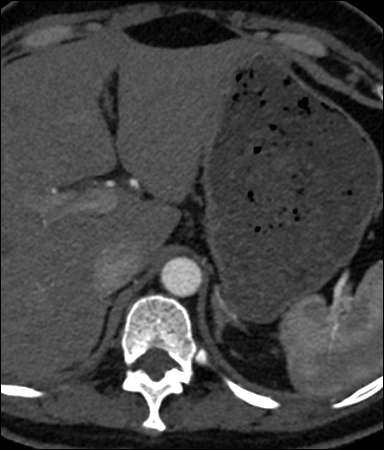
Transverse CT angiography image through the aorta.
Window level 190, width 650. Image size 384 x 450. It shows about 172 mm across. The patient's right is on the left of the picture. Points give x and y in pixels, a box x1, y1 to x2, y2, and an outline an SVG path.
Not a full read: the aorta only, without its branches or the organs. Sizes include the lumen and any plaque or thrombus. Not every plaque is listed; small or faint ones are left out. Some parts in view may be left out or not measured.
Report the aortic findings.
Aorta x1=162 y1=260 x2=201 y2=296: no aneurysm, dissection or stenosis, measuring 18 by 16 mm. Patent lumen: about 320 HU.